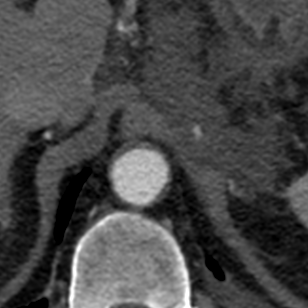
CT angiogram of the aorta, axial slice.
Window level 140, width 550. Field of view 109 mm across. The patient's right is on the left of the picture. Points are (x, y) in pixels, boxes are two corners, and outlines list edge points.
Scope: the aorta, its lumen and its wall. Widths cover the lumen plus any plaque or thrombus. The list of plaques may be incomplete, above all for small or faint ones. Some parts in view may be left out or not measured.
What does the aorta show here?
Aorta (107, 140)-(165, 201): single lumen, without aneurysm or stenosis, 22 x 21 mm. Patent lumen: outline (135, 150) (151, 151) (165, 165) (165, 181) (144, 201) (128, 201) (116, 189) (113, 177) (116, 163) (126, 153), about 260 HU. Non-calcified plaque or thrombus: outline (135, 140) (157, 142) (165, 150) (165, 157) (136, 148) (126, 152) (113, 169) (107, 169) (107, 159) (114, 150) (122, 142), along the anterior wall, about 40 HU.